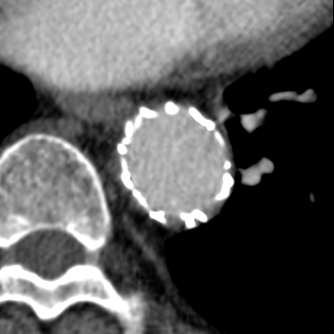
Transverse CT angiography image through the chest.
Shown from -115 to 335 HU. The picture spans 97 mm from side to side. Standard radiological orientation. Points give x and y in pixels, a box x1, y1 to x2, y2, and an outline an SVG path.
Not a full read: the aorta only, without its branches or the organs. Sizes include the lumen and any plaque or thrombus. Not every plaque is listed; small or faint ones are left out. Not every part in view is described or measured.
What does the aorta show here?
Descending thoracic aorta outline M155 112H188L196 123L216 133L222 148V177L208 209L166 216L159 209H152L136 188V179L125 163L127 139Z: no aneurysm, dissection or stenosis, about 29 mm across. A ring of very dense spots lines the wall, from a stent or heavy calcification.